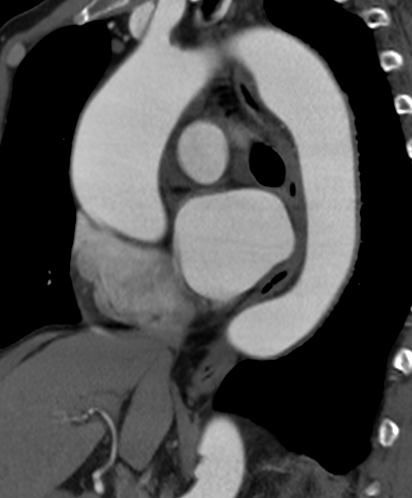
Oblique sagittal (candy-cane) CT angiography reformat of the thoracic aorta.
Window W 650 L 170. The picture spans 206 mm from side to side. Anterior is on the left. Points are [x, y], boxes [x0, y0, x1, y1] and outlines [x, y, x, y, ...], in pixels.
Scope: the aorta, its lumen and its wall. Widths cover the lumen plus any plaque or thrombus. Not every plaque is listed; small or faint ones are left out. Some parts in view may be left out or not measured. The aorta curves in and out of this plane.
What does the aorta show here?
Aorta from the ascending part to the arch [72, 33, 208, 207]: wider than usual in the ascending part, up to about 42 mm wide on this picture.
Aorta from the arch to the descending thoracic part outline [253, 30, 281, 33, 319, 60, 343, 102, 352, 155, 354, 237, 348, 267, 316, 322, 274, 354, 252, 354, 233, 344, 229, 336, 239, 315, 283, 298, 297, 287, 309, 246, 308, 203, 296, 138, 264, 102, 254, 73, 233, 47, 236, 38]: wider than usual in the descending part, greatest width here about 34 mm.
Aorta [185, 420, 243, 497]: single lumen, without aneurysm or stenosis, greatest width here about 21 mm.